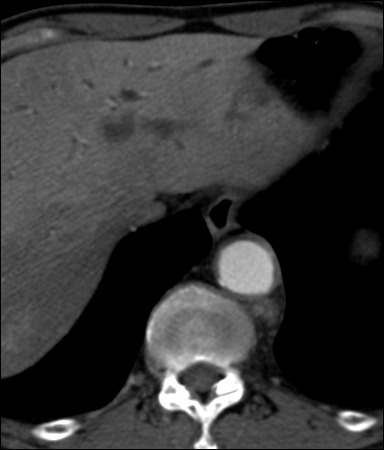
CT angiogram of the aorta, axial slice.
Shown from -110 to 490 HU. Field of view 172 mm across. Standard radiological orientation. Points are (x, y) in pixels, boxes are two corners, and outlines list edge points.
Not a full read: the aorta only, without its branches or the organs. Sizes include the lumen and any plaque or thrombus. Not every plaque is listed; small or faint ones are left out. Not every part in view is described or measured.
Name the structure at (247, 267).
Patent lumen of the aorta.
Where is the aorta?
(216, 239)-(273, 293).
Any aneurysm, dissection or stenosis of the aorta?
Single lumen, without aneurysm or stenosis.
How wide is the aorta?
Measuring 27 by 24 mm.
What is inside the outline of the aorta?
Patent lumen: near 300 HU.